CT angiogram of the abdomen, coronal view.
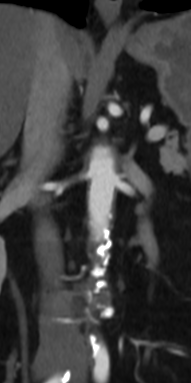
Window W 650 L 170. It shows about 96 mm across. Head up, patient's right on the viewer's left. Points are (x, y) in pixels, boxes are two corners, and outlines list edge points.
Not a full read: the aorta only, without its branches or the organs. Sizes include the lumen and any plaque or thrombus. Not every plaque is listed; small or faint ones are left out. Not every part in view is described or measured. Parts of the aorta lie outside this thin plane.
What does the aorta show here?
Abdominal aorta outline (96, 146) (116, 153) (119, 166) (116, 172) (121, 183) (112, 211) (115, 214) (111, 221) (111, 244) (104, 261) (105, 270) (100, 276) (107, 294) (101, 300) (89, 297) (95, 273) (90, 267) (93, 261) (89, 255) (88, 189) (84, 169) (86, 154) (92, 153): single lumen, without aneurysm or stenosis, up to about 16 mm wide on this picture. Contrast-filled lumen: (102, 178), about 330 HU. Non-calcified plaque or thrombus: (93, 245); outline (93, 256) (104, 262) (104, 269) (90, 267) (93, 264) (91, 260); (100, 296). Calcified plaque: (99, 284); (100, 250).